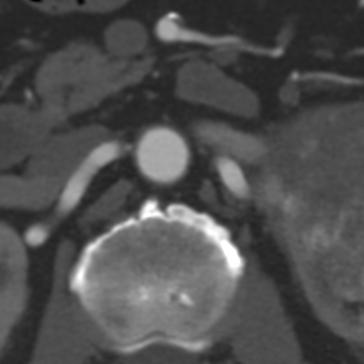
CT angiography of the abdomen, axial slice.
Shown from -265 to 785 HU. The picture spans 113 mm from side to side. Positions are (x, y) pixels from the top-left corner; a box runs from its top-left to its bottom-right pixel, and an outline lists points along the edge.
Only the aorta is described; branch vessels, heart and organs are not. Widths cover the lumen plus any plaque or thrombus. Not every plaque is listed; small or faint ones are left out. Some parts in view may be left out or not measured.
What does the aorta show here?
[{"segment": "abdominal aorta", "location": "(138, 129)-(186, 182)", "finding": "not aneurysmal, dissected or narrowed", "size": "diameter about 16 mm", "lumen": "near 420 HU"}]